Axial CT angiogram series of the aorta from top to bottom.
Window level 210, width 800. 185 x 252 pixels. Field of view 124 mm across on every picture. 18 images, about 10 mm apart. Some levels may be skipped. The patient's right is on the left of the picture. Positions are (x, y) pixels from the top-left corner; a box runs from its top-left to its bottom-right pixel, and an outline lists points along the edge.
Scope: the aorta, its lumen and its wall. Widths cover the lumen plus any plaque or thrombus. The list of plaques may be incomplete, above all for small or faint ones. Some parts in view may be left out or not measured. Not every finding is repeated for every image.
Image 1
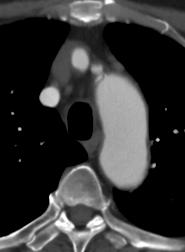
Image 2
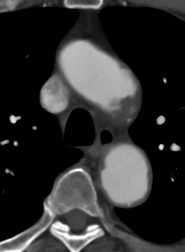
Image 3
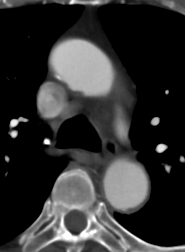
Image 3. Ascending aorta (51, 40)-(112, 95): single lumen, without dissection or stenosis; this cut does not show the true width, about 33 mm wide, cut at a slant. Descending thoracic aorta (104, 160)-(146, 209): wider than usual, diameter about 31 mm.
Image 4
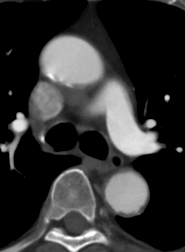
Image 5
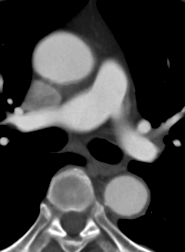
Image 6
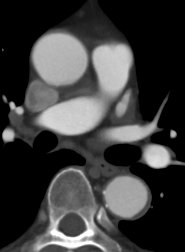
Image 4. Ascending aorta (42, 37)-(101, 89): slightly wide (borderline), with no dissection or stenosis, diameter about 38 mm. Descending thoracic aorta (106, 172)-(146, 212): no aneurysm, dissection or stenosis, about 28 mm across.
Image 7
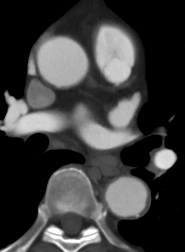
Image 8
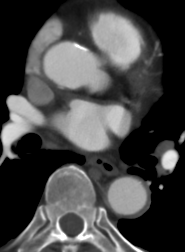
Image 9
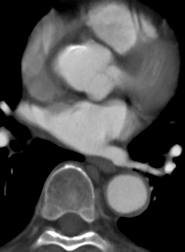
Image 9. Proximal ascending aorta (58, 44)-(118, 97): no dissection or stenosis seen; the true width is hard to judge on this cut, short axis about 31 mm (oblique cut). Calcified plaque: (73, 47), along the right anterior wall. Descending thoracic aorta (105, 171)-(149, 215): no aneurysm, dissection or stenosis, 30 x 30 mm. Patent lumen: (126, 193). Non-calcified wall material: (134, 212), on the posterior side.
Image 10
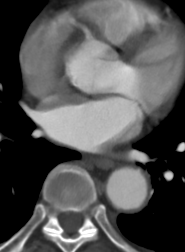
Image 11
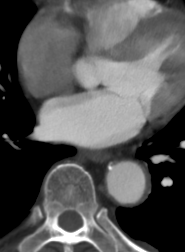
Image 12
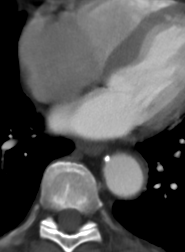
Image 12. Descending thoracic aorta (101, 152)-(145, 196): no aneurysm, dissection or stenosis, diameter about 30 mm. Patent lumen: (123, 175). Non-calcified wall material: (103, 177), on the right side; (141, 165), on the left anterior side. Calcified plaque: (107, 158), on the right anterior side.
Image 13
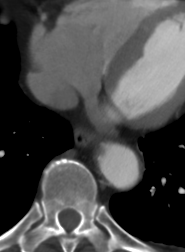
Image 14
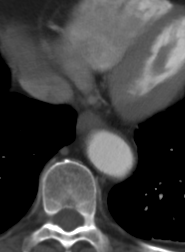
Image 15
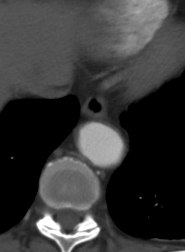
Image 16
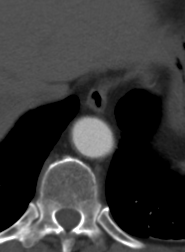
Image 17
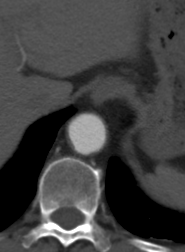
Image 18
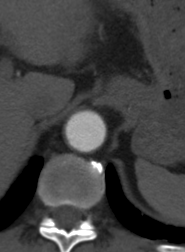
Image 18. Aorta (63, 112)-(104, 152): no aneurysm, dissection or stenosis, diameter about 28 mm.
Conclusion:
Mild dilatation of the descending thoracic aorta, seen on image 3. Borderline calibre of the ascending aorta, seen from images 4 to 6. In the parts described, no dissection or stenosis on these images. Calcified and non-calcified wall material.